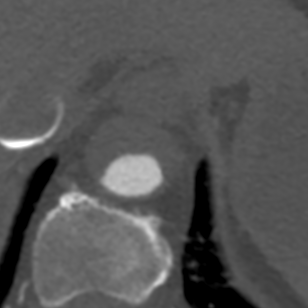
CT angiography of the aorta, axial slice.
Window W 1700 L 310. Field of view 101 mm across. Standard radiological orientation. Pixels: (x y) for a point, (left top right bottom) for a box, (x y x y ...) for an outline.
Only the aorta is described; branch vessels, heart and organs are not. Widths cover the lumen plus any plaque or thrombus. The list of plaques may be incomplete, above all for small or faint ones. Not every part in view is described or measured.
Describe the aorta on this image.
[{"segment": "aorta", "location": "(86 111 181 200)", "finding": "dissected, with a true and a false lumen", "size": "about 31 mm across", "true lumen": "(133 175), on the posterior side", "false lumen": "(138 132), along the anterior wall, near 40 HU"}]